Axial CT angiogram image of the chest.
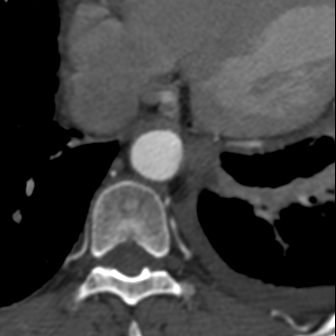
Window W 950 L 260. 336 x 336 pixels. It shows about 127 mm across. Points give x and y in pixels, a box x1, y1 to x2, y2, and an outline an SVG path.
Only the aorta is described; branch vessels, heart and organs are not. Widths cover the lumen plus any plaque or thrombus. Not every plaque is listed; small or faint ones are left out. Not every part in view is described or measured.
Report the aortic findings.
Descending thoracic aorta x1=131 y1=129 x2=183 y2=180: single lumen, without aneurysm or stenosis, measuring 20 by 19 mm.